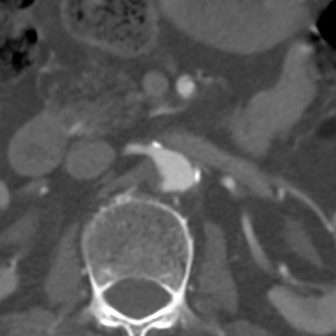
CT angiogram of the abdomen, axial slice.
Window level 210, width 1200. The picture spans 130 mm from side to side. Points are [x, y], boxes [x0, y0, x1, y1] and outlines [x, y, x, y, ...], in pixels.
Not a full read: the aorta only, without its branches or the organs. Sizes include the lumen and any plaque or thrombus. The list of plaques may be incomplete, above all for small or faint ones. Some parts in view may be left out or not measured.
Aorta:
Abdominal aorta [146, 146, 199, 197]: no aneurysm, dissection or stenosis, about 20 mm across. Patent lumen: outline [164, 148, 181, 153, 190, 162, 188, 170, 191, 185, 185, 190, 165, 191, 159, 187, 162, 176, 153, 157]. Non-calcified wall material: outline [150, 160, 161, 176, 157, 186, 166, 193, 180, 191, 178, 197, 164, 197, 150, 187, 146, 179, 146, 165], on the right posterior side, about 50 HU. Calcified plaque: [197, 175], on the left side.
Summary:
No aneurysm, dissection or stenosis here. Atherosclerosis, with calcified plaque and non-calcified plaque or thrombus.